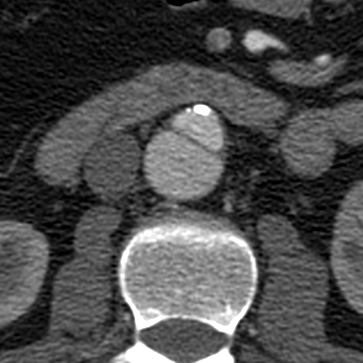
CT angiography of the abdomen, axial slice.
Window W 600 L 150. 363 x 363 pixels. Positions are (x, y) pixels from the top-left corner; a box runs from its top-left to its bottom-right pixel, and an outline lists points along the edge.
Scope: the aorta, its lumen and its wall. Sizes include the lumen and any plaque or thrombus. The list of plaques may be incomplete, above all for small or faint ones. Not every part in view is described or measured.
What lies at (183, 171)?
False lumen of the abdominal aorta.
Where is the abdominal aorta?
(145, 104)-(222, 200).
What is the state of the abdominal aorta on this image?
Dissection.
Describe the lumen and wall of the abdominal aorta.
True lumen: (203, 131), on the left anterior side. False lumen: (183, 171), along the right posterior wall, near 190 HU. Calcified plaque: (202, 109), on the anterior side.